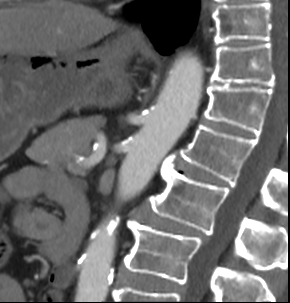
Sagittal CT angiogram reformat of the abdominal aorta.
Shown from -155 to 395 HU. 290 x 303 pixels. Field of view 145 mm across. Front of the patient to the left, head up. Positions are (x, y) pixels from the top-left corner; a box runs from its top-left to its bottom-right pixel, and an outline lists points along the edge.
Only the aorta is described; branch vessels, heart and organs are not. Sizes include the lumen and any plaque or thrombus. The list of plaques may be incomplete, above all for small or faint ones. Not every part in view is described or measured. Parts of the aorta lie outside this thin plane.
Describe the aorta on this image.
Aorta from the diaphragm to the abdominal part outline (182, 55) (194, 55) (202, 67) (197, 108) (147, 183) (133, 197) (121, 199) (117, 196) (119, 173) (127, 154) (121, 152) (121, 144) (142, 128) (142, 124) (132, 122) (132, 118) (156, 102) (168, 72): no aneurysm, dissection or stenosis, greatest width here about 20 mm. Wall calcification: (130, 138); (145, 112); (152, 108).
Abdominal aorta (75, 215)-(119, 301): no aneurysm, dissection or stenosis, up to about 16 mm wide on this picture. Wall calcification: (80, 260); (93, 235); (110, 277); (111, 227).